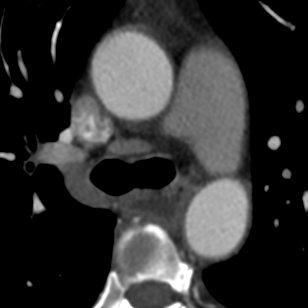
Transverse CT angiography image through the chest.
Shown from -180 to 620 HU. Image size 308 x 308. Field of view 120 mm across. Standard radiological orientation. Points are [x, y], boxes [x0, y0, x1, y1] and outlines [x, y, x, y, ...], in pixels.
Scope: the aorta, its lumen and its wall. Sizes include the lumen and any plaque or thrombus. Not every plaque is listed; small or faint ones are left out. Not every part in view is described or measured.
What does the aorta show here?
Ascending aorta: [92, 31, 171, 118]
- finding: not aneurysmal, dissected or narrowed
- size: about 33 mm across
Descending aorta: [185, 179, 246, 256]
- finding: unremarkable
- size: about 23 mm wide, cut at a slant
- contrast-filled lumen: near 360 HU